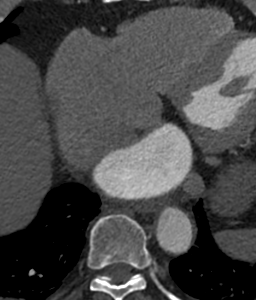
Transverse CT angiogram image through the chest.
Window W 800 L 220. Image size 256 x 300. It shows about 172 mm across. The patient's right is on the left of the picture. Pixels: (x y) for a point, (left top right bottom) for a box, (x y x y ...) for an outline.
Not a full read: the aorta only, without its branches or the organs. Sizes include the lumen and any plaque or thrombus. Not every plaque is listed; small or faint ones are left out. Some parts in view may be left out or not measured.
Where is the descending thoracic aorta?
(155 208 196 252).
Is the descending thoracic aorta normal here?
Not aneurysmal, dissected or narrowed.
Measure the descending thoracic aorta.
Diameter about 29 mm.
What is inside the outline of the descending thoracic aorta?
Lumen: near 260 HU. Non-calcified plaque or thrombus: outline (187 214 193 218 196 224 196 234 192 241 191 224), on the left side.